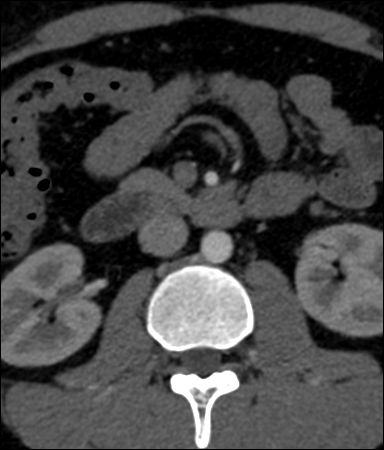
Axial CT angiogram image of the abdomen.
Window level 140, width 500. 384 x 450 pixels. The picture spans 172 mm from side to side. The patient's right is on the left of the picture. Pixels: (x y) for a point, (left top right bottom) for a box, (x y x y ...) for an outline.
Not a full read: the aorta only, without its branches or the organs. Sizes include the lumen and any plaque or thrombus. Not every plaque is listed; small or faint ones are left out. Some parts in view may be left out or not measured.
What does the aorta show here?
Abdominal aorta outline (212 231 224 233 230 239 230 254 223 261 210 261 203 256 204 237): normal, about 13 mm across. Lumen: about 210 HU.